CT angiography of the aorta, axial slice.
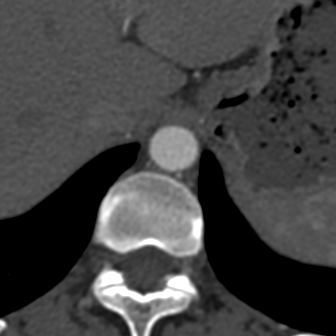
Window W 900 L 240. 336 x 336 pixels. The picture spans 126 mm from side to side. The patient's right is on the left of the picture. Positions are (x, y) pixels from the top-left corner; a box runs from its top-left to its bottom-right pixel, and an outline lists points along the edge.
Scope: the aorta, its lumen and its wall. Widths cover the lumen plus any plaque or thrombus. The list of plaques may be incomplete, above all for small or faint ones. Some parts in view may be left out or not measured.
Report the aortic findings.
Aorta outline (165, 127) (180, 127) (192, 135) (195, 155) (188, 166) (166, 169) (152, 157) (152, 138): no aneurysm, dissection or stenosis, 18 x 16 mm.